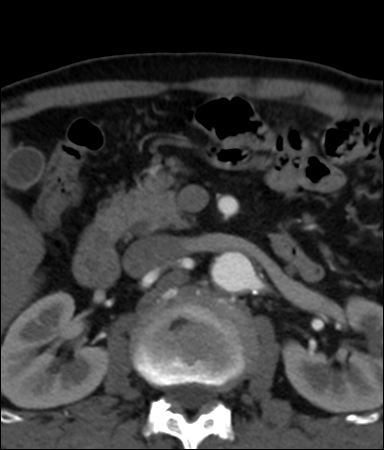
Axial CT angiography image of the abdomen.
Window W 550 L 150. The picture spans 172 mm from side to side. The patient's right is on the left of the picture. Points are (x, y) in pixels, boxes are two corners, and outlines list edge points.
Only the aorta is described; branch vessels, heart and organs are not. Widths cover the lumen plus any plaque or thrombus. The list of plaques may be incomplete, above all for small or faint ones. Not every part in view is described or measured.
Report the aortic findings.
Abdominal aorta (212, 252)-(261, 294): not aneurysmal, dissected or narrowed, measuring 24 by 19 mm. Wall calcification: (254, 292), on the left posterior side.